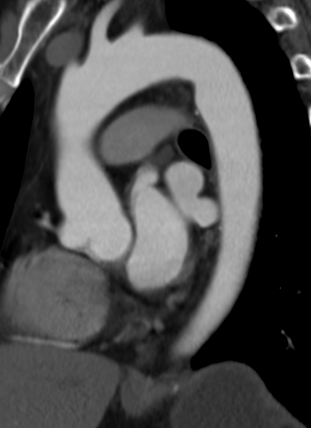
CT angiogram, oblique sagittal view along the aortic arch.
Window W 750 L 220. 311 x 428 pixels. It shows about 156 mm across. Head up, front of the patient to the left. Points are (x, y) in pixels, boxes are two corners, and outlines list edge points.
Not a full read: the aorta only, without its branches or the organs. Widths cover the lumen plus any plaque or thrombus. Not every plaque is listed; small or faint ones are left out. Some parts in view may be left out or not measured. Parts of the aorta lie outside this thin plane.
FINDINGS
Aorta from the ascending part to the descending thoracic part (56, 35)-(260, 351): no aneurysm, dissection or stenosis, up to about 28 mm wide on this picture.
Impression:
No aneurysm, dissection or stenosis here.